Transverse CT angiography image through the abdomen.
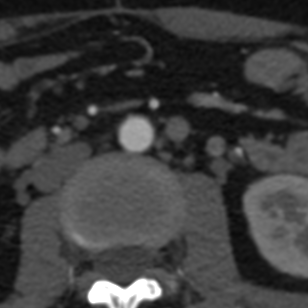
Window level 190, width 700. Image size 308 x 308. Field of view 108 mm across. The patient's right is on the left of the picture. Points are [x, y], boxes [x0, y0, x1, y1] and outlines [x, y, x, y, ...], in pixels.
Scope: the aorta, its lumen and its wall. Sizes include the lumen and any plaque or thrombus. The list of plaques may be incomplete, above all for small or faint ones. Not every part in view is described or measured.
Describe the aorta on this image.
Abdominal aorta: [121, 119, 151, 150]
- finding: unremarkable
- size: measuring 12 by 11 mm